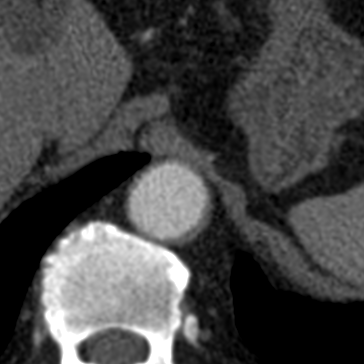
Transverse CT angiography image through the aorta.
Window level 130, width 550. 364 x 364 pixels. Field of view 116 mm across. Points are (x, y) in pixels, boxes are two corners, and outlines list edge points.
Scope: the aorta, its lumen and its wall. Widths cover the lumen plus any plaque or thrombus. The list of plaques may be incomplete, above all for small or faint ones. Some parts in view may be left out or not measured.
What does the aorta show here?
Aorta (130, 161)-(205, 238): no aneurysm, dissection or stenosis, about 24 mm across.